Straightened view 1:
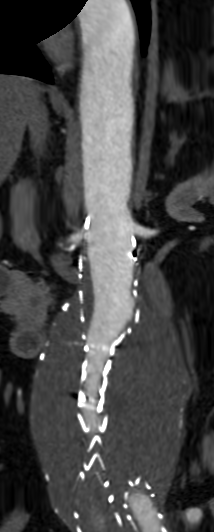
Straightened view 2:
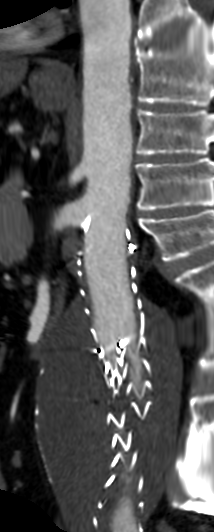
Straightened (curved planar) CT angiography reformats of the aorta in two planes at right angles.
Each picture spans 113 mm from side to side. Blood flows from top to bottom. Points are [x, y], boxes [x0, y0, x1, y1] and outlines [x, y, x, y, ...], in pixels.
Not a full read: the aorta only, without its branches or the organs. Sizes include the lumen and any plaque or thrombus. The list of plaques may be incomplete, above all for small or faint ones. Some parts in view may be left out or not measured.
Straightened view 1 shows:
Aorta from the diaphragm to the abdominal part [77, 0, 134, 273]: wider than usual in the abdominal part, greatest width here about 27 mm. Non-calcified plaque or thrombus: [83, 248]; [132, 77].
Abdominal aorta [31, 264, 188, 531]: aneurysmal, greatest width here about 77 mm. Contrast-filled lumen: outline [96, 266, 126, 273, 129, 290, 134, 296, 131, 314, 117, 333, 118, 335, 113, 338, 114, 342, 109, 351, 104, 355, 100, 376, 92, 378, 89, 362, 93, 361, 93, 357, 89, 351, 91, 346, 87, 342, 91, 335, 87, 331, 95, 306, 91, 268]; outline [140, 490, 147, 493, 159, 509, 155, 515, 156, 518, 164, 521, 159, 531, 147, 531, 128, 500, 129, 495]. Non-calcified plaque or thrombus: [142, 404], near 20 HU. Wall calcification: [42, 356]; [65, 307]. Bright stent struts ring the lumen.
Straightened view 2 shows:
Aorta from the descending thoracic part to the abdominal part [76, 0, 135, 274]: wider than usual in the abdominal part, greatest width here about 26 mm. Non-calcified plaque or thrombus: [79, 154]; [129, 260].
Abdominal aorta [32, 260, 180, 531]: aneurysm, up to about 75 mm wide on this picture. Contrast-filled lumen: [110, 300]; [122, 517]. Non-calcified plaque or thrombus: [74, 415]; [83, 268]. Wall calcification: [36, 412]. Bright stent struts ring the lumen.
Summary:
Mild dilatation of the abdominal aorta. Aneurysm of the abdominal aorta. Calcified plaque and non-calcified plaque or thrombus.